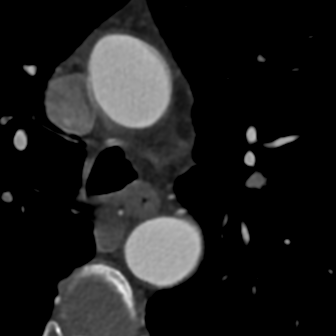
CT angiogram of the chest, axial slice.
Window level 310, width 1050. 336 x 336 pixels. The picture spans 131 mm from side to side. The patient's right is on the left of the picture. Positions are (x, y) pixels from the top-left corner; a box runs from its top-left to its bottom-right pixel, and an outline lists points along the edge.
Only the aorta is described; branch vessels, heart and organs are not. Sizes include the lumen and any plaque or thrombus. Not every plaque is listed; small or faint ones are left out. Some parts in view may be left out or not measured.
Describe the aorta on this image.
[{"segment": "ascending aorta", "location": "(86, 34)-(171, 127)", "finding": "slightly wide (borderline), with no dissection or stenosis", "size": "38 x 33 mm", "patent lumen": "about 450 HU"},
{"segment": "descending thoracic aorta", "location": "(124, 216)-(200, 286)", "finding": "single lumen, without aneurysm or stenosis", "size": "about 29 mm across", "patent lumen": "near 470 HU"}]